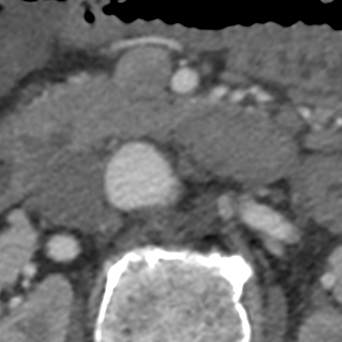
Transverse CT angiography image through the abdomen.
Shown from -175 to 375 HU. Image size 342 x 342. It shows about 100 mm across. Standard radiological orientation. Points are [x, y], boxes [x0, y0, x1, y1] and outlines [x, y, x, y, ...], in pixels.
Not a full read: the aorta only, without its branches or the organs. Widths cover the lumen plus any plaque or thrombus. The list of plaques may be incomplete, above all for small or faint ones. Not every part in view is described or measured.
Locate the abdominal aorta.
Outline [125, 144, 146, 144, 167, 163, 172, 195, 164, 203, 118, 207, 108, 197, 106, 167].
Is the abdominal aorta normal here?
Not aneurysmal, dissected or narrowed.
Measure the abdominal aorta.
About 19 mm across.
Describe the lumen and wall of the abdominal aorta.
Lumen: about 210 HU.